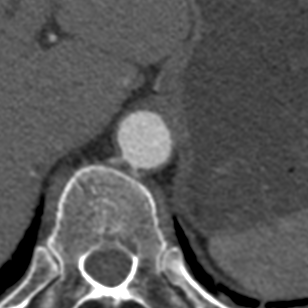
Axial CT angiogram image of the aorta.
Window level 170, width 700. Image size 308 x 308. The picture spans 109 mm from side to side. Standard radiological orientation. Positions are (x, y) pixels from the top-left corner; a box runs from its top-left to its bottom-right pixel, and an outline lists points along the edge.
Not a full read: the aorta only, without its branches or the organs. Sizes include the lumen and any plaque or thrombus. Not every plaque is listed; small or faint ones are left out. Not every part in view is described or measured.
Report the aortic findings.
Aorta outline (137, 113) (155, 115) (168, 132) (166, 156) (155, 165) (133, 165) (124, 156) (120, 144) (122, 123): not aneurysmal, dissected or narrowed, about 18 mm across.